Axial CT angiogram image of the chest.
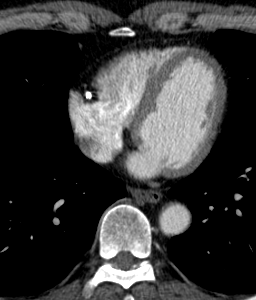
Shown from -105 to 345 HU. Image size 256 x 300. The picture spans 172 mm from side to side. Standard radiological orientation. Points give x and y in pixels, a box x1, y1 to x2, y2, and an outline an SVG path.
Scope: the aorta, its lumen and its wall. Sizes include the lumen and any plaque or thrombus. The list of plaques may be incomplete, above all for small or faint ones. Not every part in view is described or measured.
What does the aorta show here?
Descending thoracic aorta outline M170 201L180 202L188 215L186 225L176 233L166 232L161 226V208Z: no aneurysm, dissection or stenosis, measuring 22 by 19 mm. Non-calcified plaque or thrombus: outline M170 201H177L182 204L171 205L161 214V208Z, along the anterior wall.